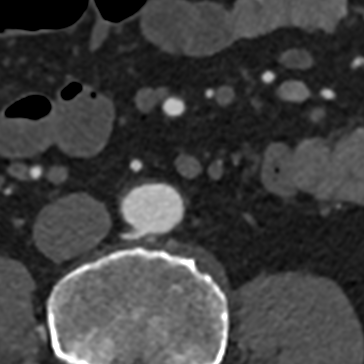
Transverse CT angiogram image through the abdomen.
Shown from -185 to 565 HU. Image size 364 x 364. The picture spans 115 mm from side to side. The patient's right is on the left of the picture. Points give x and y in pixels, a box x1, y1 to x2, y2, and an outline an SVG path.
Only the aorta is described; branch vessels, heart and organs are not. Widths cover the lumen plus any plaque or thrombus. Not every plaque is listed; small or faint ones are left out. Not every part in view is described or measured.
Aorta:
Abdominal aorta x1=123 y1=186 x2=180 y2=232: no aneurysm, dissection or stenosis, about 15 mm wide, cut at a slant.
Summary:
No aneurysm, dissection or stenosis here.